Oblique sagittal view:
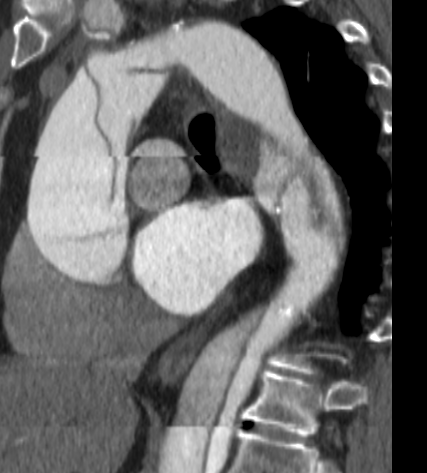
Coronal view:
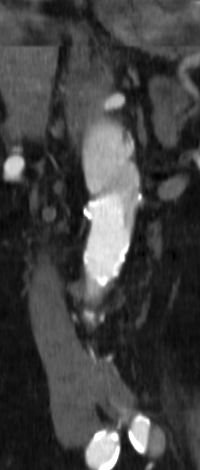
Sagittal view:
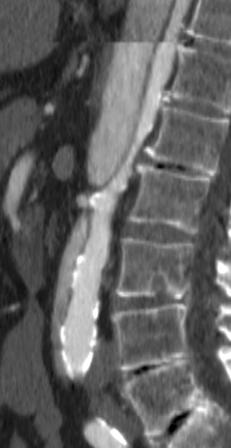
Oblique sagittal, coronal and sagittal CT reformats along the aorta.
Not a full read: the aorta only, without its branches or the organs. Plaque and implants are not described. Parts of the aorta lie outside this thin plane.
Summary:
Arterial phase. Diagnosis for the scan as a whole: untreated aortic dissection.